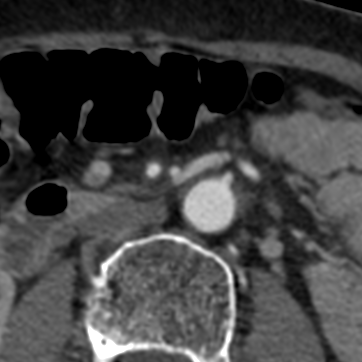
Transverse CT angiography image through the abdomen.
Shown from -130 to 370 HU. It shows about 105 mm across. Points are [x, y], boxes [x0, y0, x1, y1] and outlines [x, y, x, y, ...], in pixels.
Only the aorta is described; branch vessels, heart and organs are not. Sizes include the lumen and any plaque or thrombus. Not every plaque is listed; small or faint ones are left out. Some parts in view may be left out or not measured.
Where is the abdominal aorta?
Outline [214, 177, 223, 177, 230, 184, 235, 210, 225, 227, 201, 231, 185, 215, 185, 196, 201, 180].
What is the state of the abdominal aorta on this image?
No aneurysm, dissection or stenosis.
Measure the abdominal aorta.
About 15 mm across.
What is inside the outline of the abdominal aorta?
Contrast-filled lumen: near 250 HU.